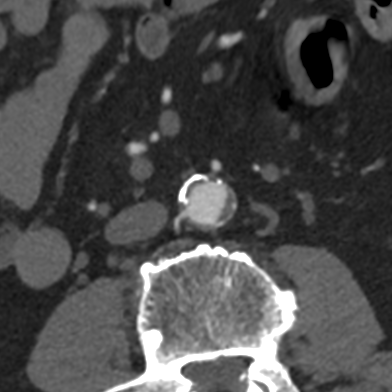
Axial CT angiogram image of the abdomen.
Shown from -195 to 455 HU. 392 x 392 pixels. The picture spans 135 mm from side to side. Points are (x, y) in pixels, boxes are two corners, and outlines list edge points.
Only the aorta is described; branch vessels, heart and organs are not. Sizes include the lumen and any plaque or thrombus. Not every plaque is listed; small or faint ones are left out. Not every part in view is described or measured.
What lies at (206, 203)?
Patent lumen of the abdominal aorta.
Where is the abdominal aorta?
(178, 173)-(225, 223).
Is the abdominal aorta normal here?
No aneurysm, dissection or stenosis.
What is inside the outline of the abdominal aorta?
Patent lumen: about 260 HU. Calcified plaque: (182, 193), along the right anterior wall; (219, 182), along the left anterior wall.
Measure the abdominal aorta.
17 x 16 mm.